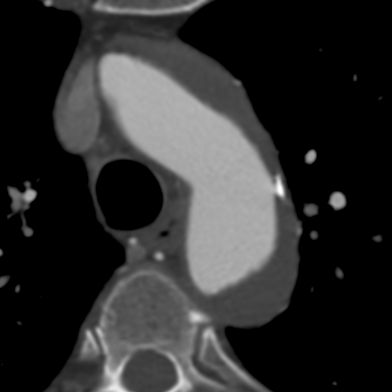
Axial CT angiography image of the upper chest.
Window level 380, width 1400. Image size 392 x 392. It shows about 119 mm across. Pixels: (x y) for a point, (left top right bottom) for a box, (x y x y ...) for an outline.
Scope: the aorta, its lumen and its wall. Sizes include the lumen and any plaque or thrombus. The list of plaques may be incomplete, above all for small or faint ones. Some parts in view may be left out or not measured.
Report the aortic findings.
Aortic arch: outline (134 35 156 35 203 53 238 90 267 135 298 241 293 290 279 310 263 319 218 319 202 310 188 289 191 190 122 133 100 91 100 60)
- finding: non-enhancing wall thickening beside the lumen
- size: seen along its length, about 34 mm in width
- lumen: outline (109 53 138 57 160 68 200 101 231 119 256 148 262 168 269 173 263 184 273 190 276 206 276 245 259 270 216 294 204 294 193 283 186 258 191 188 122 132 100 90 98 64), 65% of the cross-section
- wall thickening: outline (134 35 156 35 185 44 209 59 247 102 251 115 262 126 269 142 269 157 262 160 257 148 231 118 200 100 168 72 138 56 113 51 118 42); outline (277 188 298 228 291 256 295 267 291 294 279 310 263 319 218 319 197 304 188 285 193 284 204 295 216 295 261 270 277 245 274 203)
- wall calcification: (280 189)